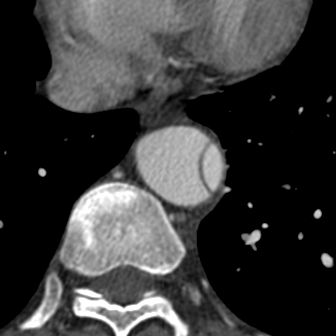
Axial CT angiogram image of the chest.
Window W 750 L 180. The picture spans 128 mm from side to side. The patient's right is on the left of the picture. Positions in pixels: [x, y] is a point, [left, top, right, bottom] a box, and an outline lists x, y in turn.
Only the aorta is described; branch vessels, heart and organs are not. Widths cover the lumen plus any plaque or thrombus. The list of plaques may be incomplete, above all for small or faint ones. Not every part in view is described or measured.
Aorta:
Descending aorta [138, 128, 221, 204]: dissection, measuring 34 by 28 mm. True lumen: outline [210, 145, 221, 156, 221, 177, 214, 189, 208, 186, 203, 174, 204, 153], along the left wall. False lumen: [169, 161], near 320 HU.
IMPRESSION
Dissection of the descending aorta.